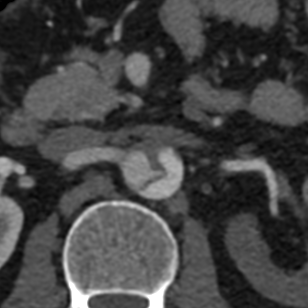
Axial CT angiogram image of the abdomen.
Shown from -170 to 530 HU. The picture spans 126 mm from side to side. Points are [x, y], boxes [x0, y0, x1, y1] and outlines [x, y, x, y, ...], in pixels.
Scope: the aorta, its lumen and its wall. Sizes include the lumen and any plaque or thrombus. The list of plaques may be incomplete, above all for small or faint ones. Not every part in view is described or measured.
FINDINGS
Abdominal aorta [123, 141, 181, 198]: dissection, with two lumens, diameter about 24 mm. True lumen: outline [137, 151, 145, 156, 152, 171, 138, 190, 123, 174, 123, 162], along the right wall. False lumen: outline [168, 148, 171, 148, 181, 163, 180, 184, 170, 196, 147, 198, 140, 192, 168, 174, 158, 160, 158, 154], on the left posterior side, about 280 HU. Non-calcified wall material: outline [145, 141, 161, 141, 168, 146, 157, 154, 157, 160, 166, 175, 163, 176, 160, 170, 151, 170, 146, 156, 135, 149], along the anterior wall, about 60 HU.
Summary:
Dissection of the abdominal aorta.